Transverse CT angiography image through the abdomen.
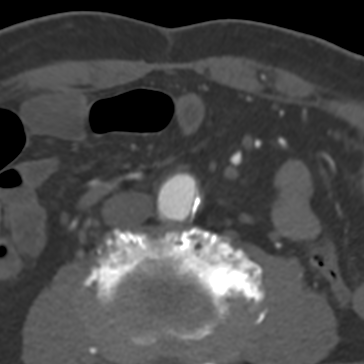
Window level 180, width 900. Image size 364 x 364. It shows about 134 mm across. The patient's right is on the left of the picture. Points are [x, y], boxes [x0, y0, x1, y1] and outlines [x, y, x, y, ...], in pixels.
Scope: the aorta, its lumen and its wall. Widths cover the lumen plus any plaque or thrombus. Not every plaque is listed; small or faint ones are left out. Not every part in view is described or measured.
FINDINGS
Abdominal aorta outline [175, 175, 190, 175, 197, 188, 197, 205, 189, 218, 167, 219, 158, 208, 160, 188]: not aneurysmal, dissected or narrowed, measuring 18 by 15 mm. Calcified plaque: [197, 201], along the left posterior wall.
Impression:
No aneurysm, dissection or stenosis here. Atherosclerosis, with calcified plaque.